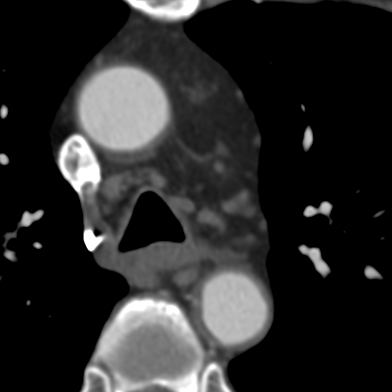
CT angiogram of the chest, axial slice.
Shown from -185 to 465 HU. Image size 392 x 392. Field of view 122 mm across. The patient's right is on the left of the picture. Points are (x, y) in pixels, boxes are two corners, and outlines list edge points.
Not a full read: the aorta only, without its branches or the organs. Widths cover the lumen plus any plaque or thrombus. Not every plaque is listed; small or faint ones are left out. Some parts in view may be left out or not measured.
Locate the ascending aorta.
(73, 62)-(174, 156).
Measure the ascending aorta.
Diameter about 31 mm.
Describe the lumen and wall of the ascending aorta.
Lumen: near 290 HU.
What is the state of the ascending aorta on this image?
Single lumen, without aneurysm or stenosis.
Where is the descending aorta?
(196, 265)-(271, 350).
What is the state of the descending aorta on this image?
No aneurysm, dissection or stenosis.
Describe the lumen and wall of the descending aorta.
Lumen: about 280 HU.
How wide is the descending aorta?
Measuring 28 by 24 mm.